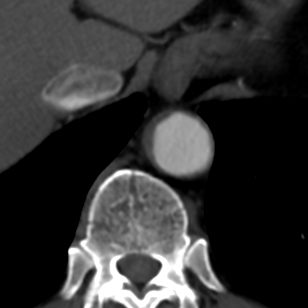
CT angiography of the chest, axial slice.
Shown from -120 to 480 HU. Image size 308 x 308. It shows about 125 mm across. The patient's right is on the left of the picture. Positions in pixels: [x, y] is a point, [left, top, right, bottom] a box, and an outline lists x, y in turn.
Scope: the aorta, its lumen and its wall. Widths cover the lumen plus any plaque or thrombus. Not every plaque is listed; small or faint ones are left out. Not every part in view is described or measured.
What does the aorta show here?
Descending thoracic aorta [146, 110, 209, 173]: not aneurysmal, dissected or narrowed, about 26 mm across. Non-calcified plaque or thrombus: [150, 136], on the right side.